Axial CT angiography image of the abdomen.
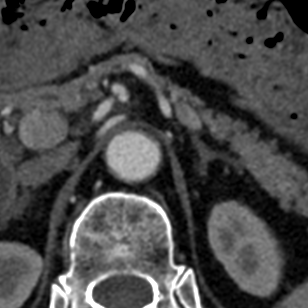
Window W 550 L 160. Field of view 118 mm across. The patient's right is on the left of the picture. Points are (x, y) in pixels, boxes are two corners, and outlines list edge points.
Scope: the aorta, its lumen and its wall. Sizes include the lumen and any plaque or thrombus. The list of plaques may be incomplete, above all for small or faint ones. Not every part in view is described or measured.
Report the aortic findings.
Abdominal aorta outline (125, 133) (141, 134) (157, 149) (157, 161) (148, 174) (123, 177) (109, 164) (111, 142): no aneurysm, dissection or stenosis, measuring 20 by 17 mm.